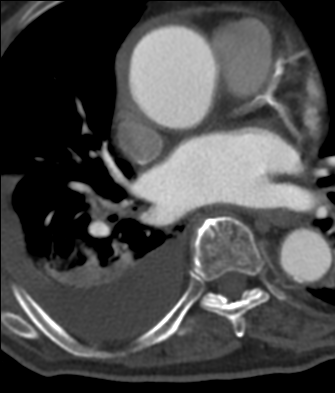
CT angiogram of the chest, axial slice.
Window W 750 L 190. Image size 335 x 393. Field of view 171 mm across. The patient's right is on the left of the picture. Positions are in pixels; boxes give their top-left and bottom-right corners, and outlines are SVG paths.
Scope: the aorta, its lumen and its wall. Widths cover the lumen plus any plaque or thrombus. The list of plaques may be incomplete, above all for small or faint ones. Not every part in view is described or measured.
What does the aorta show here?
Ascending aorta: x1=117 y1=17 x2=216 y2=127
- finding: aneurysmal dilatation
- size: short axis about 51 mm (oblique cut)
- patent lumen: (x=172, y=75)
- non-calcified wall material: outline M160 17L179 18L193 25L199 32H194L181 25H169L151 30L134 47L129 67L131 96L139 108L159 124L157 127L140 121L124 103L117 80V59L124 41L132 31L144 22Z, on the right anterior side
Descending aorta: x1=282 y1=231 x2=330 y2=282
- finding: single lumen, without aneurysm or stenosis
- size: 27 x 25 mm